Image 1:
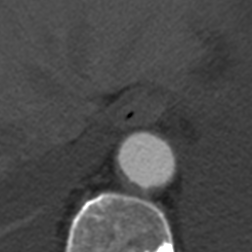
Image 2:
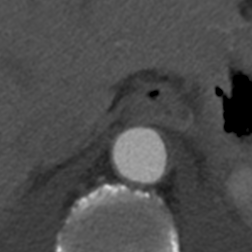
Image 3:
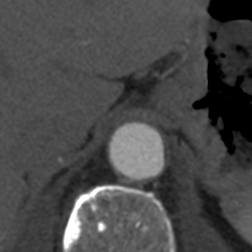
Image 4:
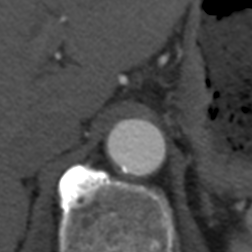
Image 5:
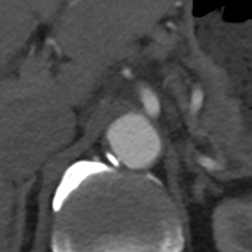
CT angiography of the aorta, axial stack going downward.
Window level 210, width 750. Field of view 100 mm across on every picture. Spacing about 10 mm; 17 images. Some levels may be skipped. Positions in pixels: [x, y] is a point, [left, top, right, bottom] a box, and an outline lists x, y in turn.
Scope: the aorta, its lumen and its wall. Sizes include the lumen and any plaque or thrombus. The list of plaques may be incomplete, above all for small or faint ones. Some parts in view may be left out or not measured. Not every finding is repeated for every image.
Image 4. Abdominal aorta outline [129, 116, 154, 119, 165, 130, 168, 138, 165, 163, 151, 176, 124, 176, 108, 160, 108, 133, 121, 119]: no aneurysm, dissection or stenosis, diameter about 25 mm. Lumen: [144, 145]. Calcified plaque: [124, 168], along the right posterior wall.
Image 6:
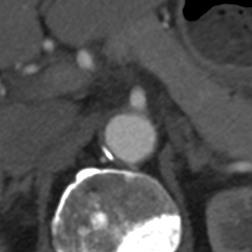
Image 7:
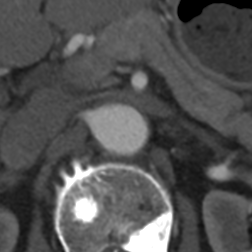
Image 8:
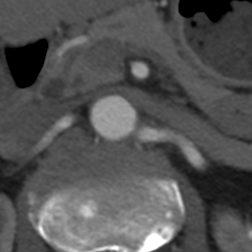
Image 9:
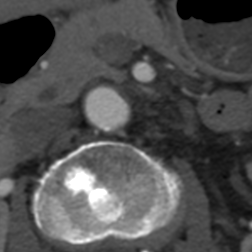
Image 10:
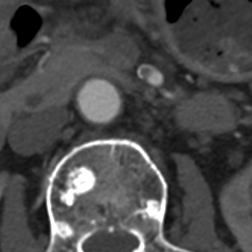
Image 9. Abdominal aorta outline [97, 89, 109, 89, 126, 104, 126, 116, 112, 128, 103, 128, 88, 115, 86, 101]: not aneurysmal, dissected or narrowed, 17 x 14 mm.
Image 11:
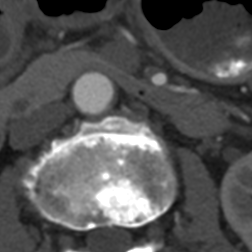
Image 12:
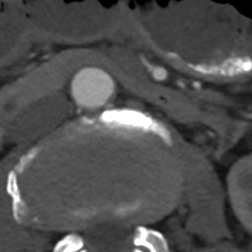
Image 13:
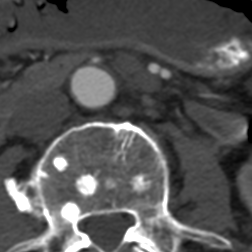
Image 12. Abdominal aorta outline [85, 69, 100, 70, 111, 81, 111, 92, 100, 105, 81, 103, 73, 95, 73, 81]: no aneurysm, dissection or stenosis, diameter about 15 mm.
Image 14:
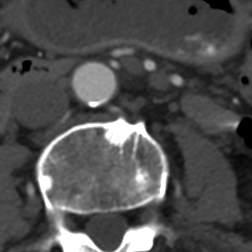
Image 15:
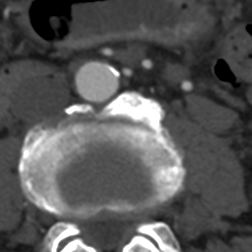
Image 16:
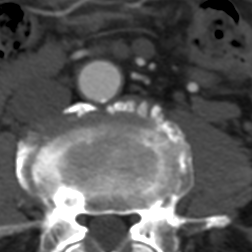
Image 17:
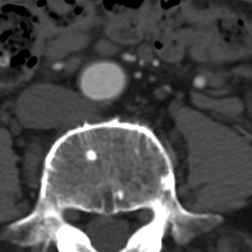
Image 15. Abdominal aorta outline [86, 64, 111, 64, 117, 70, 116, 87, 109, 96, 102, 100, 89, 100, 80, 93, 78, 74]: single lumen, without aneurysm or stenosis, measuring 17 by 15 mm. Calcified plaque: [116, 73], along the left anterior wall.
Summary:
No aneurysm, dissection or stenosis on these images. Atherosclerosis, with calcified plaque and non-calcified plaque or thrombus.